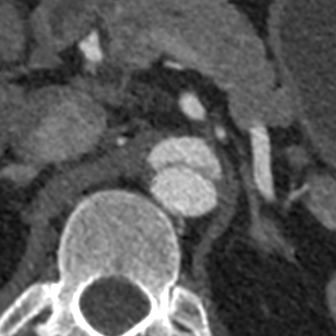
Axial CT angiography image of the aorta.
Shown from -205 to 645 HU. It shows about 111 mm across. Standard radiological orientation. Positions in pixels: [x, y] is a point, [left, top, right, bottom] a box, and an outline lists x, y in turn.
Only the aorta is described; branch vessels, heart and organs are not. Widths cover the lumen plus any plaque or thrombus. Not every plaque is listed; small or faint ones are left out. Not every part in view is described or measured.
FINDINGS
Aorta [148, 138, 220, 214]: dissection, with two lumens, measuring 28 by 23 mm. True lumen: outline [163, 172, 212, 182, 216, 203, 204, 214, 171, 212, 150, 190, 153, 177], on the posterior side. False lumen: [192, 158], along the anterior wall, near 380 HU.
Impression:
Dissection of the aorta.